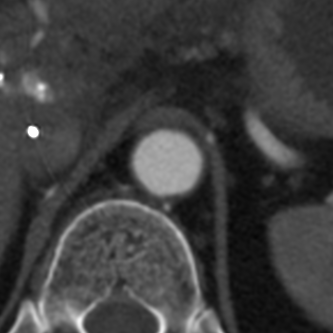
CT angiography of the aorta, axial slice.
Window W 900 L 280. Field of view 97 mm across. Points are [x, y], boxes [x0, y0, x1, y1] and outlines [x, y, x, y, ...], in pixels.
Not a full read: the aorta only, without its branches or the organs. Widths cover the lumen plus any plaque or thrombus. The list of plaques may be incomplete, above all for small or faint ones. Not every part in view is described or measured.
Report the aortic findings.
[{"segment": "aorta", "location": "outline [156, 129, 184, 131, 203, 152, 203, 167, 196, 185, 181, 195, 156, 197, 135, 178, 133, 150]", "finding": "single lumen, without aneurysm or stenosis", "size": "measuring 21 by 20 mm"}]